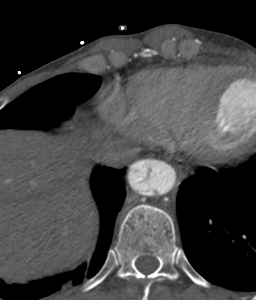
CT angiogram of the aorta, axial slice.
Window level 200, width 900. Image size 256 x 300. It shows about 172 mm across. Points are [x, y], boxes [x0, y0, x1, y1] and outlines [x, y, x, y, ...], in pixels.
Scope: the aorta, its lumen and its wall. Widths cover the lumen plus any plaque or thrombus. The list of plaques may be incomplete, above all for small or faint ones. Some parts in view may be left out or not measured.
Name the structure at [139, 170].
True lumen of the aorta.
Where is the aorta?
[128, 159, 175, 195].
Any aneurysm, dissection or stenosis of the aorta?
Dissected, with a true and a false lumen.
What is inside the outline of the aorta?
True lumen: [139, 170], on the right anterior side, about 430 HU. False lumen: outline [153, 160, 163, 161, 169, 165, 175, 172, 175, 182, 173, 186, 163, 194, 147, 195, 141, 193, 136, 187, 141, 183, 143, 178, 149, 174, 149, 171, 153, 167], on the left side, near 440 HU.
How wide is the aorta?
About 25 mm wide, cut at a slant.